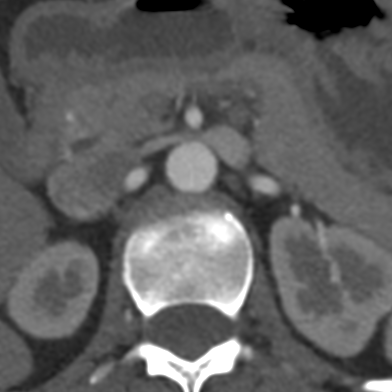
Axial CT angiography image of the abdomen.
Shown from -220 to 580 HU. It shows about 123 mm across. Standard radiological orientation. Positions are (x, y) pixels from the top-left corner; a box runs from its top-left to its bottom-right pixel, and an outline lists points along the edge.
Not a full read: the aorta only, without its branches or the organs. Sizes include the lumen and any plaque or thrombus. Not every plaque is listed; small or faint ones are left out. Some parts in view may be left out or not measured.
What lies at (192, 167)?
Patent lumen of the abdominal aorta.
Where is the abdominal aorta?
(167, 143)-(215, 191).
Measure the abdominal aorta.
Measuring 16 by 15 mm.
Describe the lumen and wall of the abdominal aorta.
Patent lumen: near 300 HU.
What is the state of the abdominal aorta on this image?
Normal.